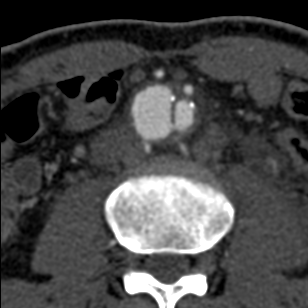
Axial CT angiogram image of the abdomen.
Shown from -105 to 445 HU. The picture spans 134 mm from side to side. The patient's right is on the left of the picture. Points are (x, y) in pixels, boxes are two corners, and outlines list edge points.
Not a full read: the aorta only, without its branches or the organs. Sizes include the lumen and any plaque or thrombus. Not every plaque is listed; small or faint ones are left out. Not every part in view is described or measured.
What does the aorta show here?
Abdominal aorta: (132, 83)-(199, 144)
- finding: dissection
- size: 30 x 26 mm
- true lumen: outline (182, 100) (187, 102) (193, 114) (191, 124) (179, 130) (175, 128) (175, 105), on the left side, near 270 HU
- false lumen: outline (157, 85) (170, 90) (170, 122) (174, 124) (174, 128) (164, 137) (148, 139) (135, 128) (132, 105) (140, 92), on the right side, near 260 HU
- non-calcified wall material: outline (196, 107) (199, 109) (196, 125) (185, 137) (168, 144) (157, 142) (158, 138) (164, 138) (171, 129) (183, 131) (190, 126), on the left posterior side; outline (166, 83) (182, 86) (191, 94) (173, 106) (171, 102) (175, 94), on the left anterior side
- calcified plaque: (172, 98), along the anterior wall; (191, 105), along the left anterior wall